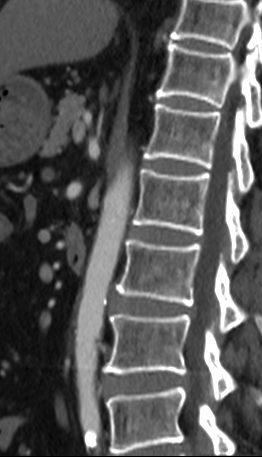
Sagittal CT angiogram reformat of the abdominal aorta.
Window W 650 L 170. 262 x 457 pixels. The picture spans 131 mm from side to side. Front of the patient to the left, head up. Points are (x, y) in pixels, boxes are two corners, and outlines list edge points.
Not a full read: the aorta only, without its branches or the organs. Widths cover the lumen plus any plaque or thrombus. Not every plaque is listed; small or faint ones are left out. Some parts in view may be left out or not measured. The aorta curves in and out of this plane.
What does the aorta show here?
Abdominal aorta outline (123, 171) (134, 174) (127, 176) (126, 214) (104, 293) (104, 309) (100, 315) (104, 325) (102, 344) (94, 346) (92, 394) (96, 414) (83, 414) (76, 353) (77, 330) (74, 329) (78, 326) (81, 305) (76, 304) (75, 299) (84, 296) (94, 240) (118, 179) (110, 173): no aneurysm, dissection or stenosis, cut off-center by this plane. Non-calcified plaque or thrombus: (78, 300); (99, 340); (114, 174).